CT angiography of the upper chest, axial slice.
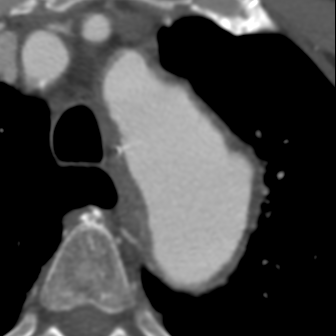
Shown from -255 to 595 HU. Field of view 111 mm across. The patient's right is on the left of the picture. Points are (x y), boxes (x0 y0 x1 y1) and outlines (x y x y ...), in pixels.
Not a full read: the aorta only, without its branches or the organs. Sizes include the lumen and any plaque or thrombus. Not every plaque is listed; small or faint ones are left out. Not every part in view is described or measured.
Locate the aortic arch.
Outline (130 47 146 51 181 84 195 92 236 135 260 169 260 190 248 246 236 269 209 285 176 285 164 275 152 253 145 201 125 159 117 151 119 129 103 99 103 80 113 60).
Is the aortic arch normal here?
Mildly dilated; no dissection or stenosis.
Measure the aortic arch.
Cut lengthwise, about 38 mm wide.
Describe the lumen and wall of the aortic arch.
Lumen: near 330 HU. Non-calcified wall material: (155 65); (232 265); (234 143).